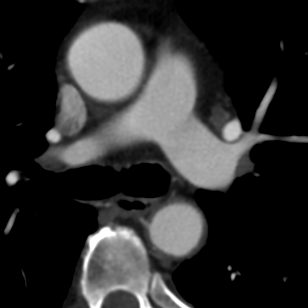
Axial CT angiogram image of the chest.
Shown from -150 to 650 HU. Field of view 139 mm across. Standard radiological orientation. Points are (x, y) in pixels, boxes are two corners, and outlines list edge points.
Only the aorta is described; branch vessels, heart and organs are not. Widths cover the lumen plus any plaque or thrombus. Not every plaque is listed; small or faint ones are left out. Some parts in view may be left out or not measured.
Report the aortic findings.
Ascending aorta: outline (100, 23) (118, 23) (130, 29) (142, 50) (143, 68) (139, 83) (122, 98) (94, 98) (82, 89) (69, 68) (69, 50) (75, 39) (84, 30)
- finding: slightly wide (borderline), with no dissection or stenosis
- size: 36 x 34 mm
Descending aorta: outline (170, 199) (186, 199) (192, 202) (206, 221) (207, 232) (203, 244) (186, 258) (165, 258) (152, 249) (146, 238) (146, 223) (149, 217)
- finding: no aneurysm, dissection or stenosis
- size: 28 x 26 mm
- lumen: outline (173, 204) (189, 205) (201, 219) (200, 236) (195, 246) (183, 255) (174, 255) (159, 249) (150, 237) (149, 225) (156, 213)